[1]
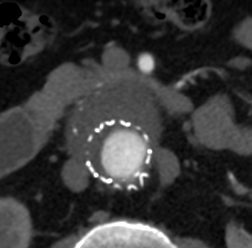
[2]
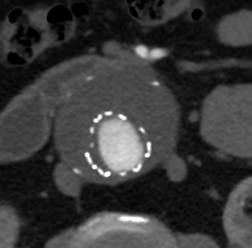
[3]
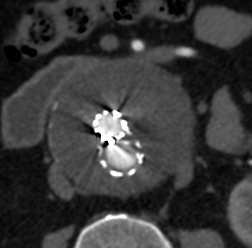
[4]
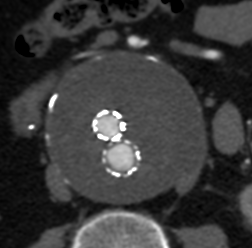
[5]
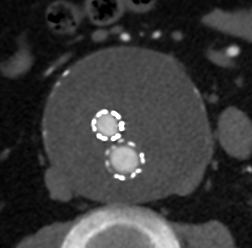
Consecutive axial CT angiography images running from head to feet.
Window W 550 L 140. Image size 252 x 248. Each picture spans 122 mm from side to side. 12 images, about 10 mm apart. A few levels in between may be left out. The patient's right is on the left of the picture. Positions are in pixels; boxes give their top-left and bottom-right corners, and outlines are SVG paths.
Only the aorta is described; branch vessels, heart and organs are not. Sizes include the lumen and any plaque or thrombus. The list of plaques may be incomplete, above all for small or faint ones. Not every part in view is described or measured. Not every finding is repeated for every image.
Image 1. Abdominal aorta x1=68 y1=79 x2=159 y2=184: aneurysmal, short axis about 44 mm (oblique cut). Lumen: (x=124, y=150), on the posterior side. Non-calcified wall material: (x=116, y=180), on the posterior side; (x=124, y=99), on the anterior side. Bright stent struts ring the lumen.
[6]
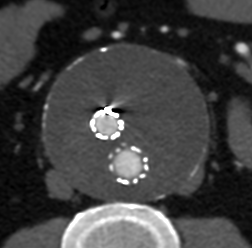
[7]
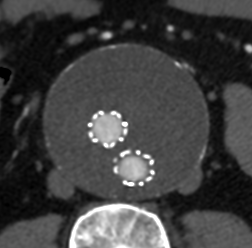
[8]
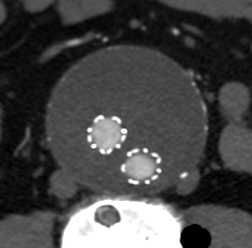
Image 8. Abdominal aorta x1=52 y1=45 x2=206 y2=194: aneurysmal dilatation, about 74 mm across. Lumen: (x=107, y=134), on the right posterior side; (x=140, y=166), on the posterior side. Non-calcified wall material: (x=147, y=94), nearly circumferential. Bright stent struts ring the lumen.
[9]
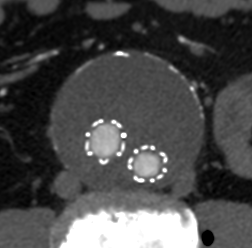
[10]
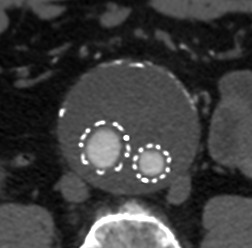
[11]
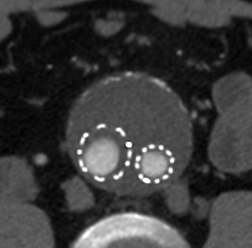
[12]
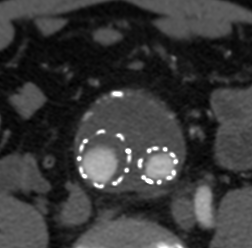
Image 10. Abdominal aorta x1=60 y1=59 x2=197 y2=192: aneurysmal, diameter about 65 mm. Lumen: (x=107, y=149), on the right posterior side; (x=153, y=162), on the left posterior side. Non-calcified wall material: (x=122, y=134); (x=143, y=103). Calcified plaque: (x=61, y=112), along the right wall. Bright stent struts ring the lumen.
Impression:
Aneurysm of the abdominal aorta, seen from images 1 to 12, widest on image 6 (short axis about 76 mm). Calcified plaque and non-calcified plaque or thrombus.